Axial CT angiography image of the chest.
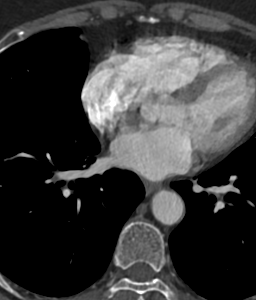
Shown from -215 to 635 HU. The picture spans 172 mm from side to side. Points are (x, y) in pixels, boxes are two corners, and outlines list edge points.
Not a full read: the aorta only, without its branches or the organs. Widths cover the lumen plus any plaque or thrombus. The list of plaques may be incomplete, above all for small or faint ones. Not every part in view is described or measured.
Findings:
Descending thoracic aorta outline (161, 191) (174, 193) (182, 204) (180, 216) (172, 223) (164, 223) (154, 214) (153, 199): single lumen, without aneurysm or stenosis, diameter about 21 mm.
Summary:
No aneurysm, dissection or stenosis here.